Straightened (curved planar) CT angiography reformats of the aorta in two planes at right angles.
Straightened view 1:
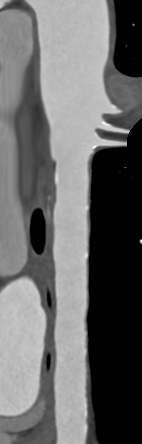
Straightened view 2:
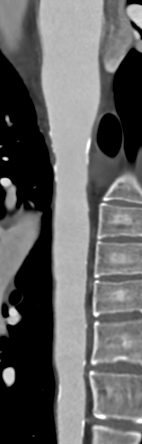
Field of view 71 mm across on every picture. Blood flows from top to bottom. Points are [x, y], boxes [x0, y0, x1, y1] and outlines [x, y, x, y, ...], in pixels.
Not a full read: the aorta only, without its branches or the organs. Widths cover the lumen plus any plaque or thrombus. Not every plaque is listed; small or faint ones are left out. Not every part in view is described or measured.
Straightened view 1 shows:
Aorta from the ascending part to the descending thoracic part outline [27, 0, 104, 0, 107, 11, 101, 80, 111, 105, 100, 117, 113, 127, 100, 131, 104, 144, 91, 150, 85, 167, 88, 257, 84, 261, 83, 361, 88, 434, 84, 443, 58, 443, 56, 160, 42, 95, 39, 21]: no aneurysm, dissection or stenosis, greatest width here about 34 mm. Calcified plaque: [86, 255]; [94, 146]; [104, 123].
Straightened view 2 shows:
Aorta from the ascending part to the descending thoracic part [40, 0, 102, 443]: single lumen, without aneurysm or stenosis, up to about 28 mm wide on this picture. Calcified plaque: [56, 168]; [88, 144].
Summary:
No aneurysm, dissection or stenosis here. Atherosclerosis, with aortic wall calcification.